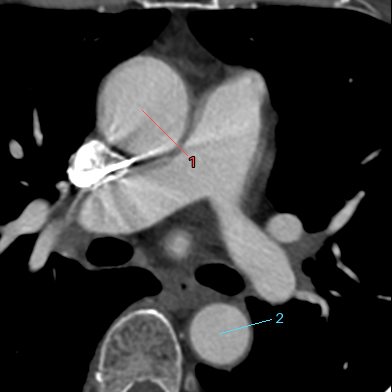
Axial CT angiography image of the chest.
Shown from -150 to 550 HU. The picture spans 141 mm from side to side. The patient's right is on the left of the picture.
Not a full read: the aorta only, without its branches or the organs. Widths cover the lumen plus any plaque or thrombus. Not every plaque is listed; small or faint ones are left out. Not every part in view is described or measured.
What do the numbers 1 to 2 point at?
1. Lumen of the ascending aorta.
2. Lumen of the descending thoracic aorta.
No aneurysm, dissection or stenosis here.